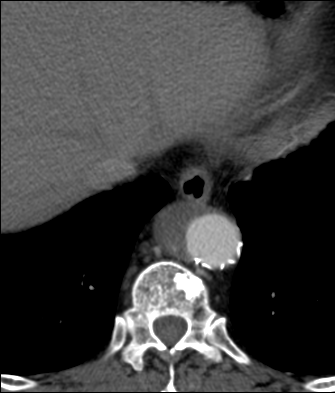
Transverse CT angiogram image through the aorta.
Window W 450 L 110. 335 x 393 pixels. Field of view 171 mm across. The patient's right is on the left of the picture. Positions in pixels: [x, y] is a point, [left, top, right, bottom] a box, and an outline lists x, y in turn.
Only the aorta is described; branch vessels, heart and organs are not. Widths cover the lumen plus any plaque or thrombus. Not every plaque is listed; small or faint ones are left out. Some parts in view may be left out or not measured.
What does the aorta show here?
Aorta outline [178, 202, 197, 203, 213, 214, 223, 216, 236, 228, 235, 254, 231, 260, 218, 265, 212, 265, 206, 261, 194, 261, 189, 257, 168, 251, 159, 242, 156, 235, 157, 218, 166, 207]: dissected segment, measuring 44 by 29 mm. True lumen: [213, 237], on the left side, near 180 HU. Non-calcified plaque or thrombus: outline [178, 202, 197, 203, 208, 212, 193, 219, 186, 228, 187, 257, 168, 251, 159, 242, 156, 235, 157, 218, 166, 207], on the right side, near 30 HU.